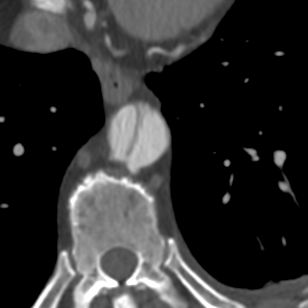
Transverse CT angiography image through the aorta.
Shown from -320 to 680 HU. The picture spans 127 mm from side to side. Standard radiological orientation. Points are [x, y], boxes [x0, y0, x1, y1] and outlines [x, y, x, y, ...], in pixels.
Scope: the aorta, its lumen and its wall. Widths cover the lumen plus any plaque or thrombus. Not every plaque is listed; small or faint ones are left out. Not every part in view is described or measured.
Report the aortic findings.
Aorta: outline [126, 104, 146, 104, 155, 109, 168, 132, 166, 149, 145, 167, 128, 168, 111, 152, 111, 119]
- finding: dissection
- size: measuring 27 by 25 mm
- true lumen: [124, 130], along the right wall, about 390 HU
- false lumen: outline [142, 106, 155, 109, 160, 114, 168, 132, 168, 145, 152, 163, 145, 167, 128, 168, 124, 161, 138, 137], on the left side, near 400 HU